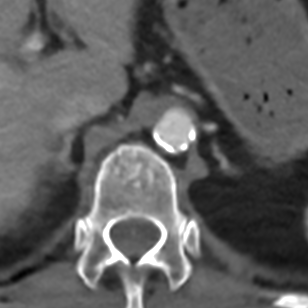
CT angiogram of the aorta, axial slice.
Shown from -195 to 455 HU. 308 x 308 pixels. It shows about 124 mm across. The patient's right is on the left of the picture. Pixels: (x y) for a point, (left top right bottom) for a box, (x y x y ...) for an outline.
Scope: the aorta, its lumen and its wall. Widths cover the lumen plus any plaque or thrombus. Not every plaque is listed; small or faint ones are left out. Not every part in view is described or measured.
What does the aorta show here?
Aorta: (153 109 196 152)
- finding: single lumen, without aneurysm or stenosis
- size: 17 x 16 mm
- lumen: outline (171 109 182 111 194 128 187 135 188 142 182 143 178 150 158 133 158 123)
- calcified plaque: (169 148), on the right posterior side; (184 146), on the left posterior side; (192 135), on the left side